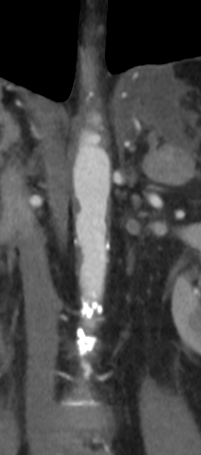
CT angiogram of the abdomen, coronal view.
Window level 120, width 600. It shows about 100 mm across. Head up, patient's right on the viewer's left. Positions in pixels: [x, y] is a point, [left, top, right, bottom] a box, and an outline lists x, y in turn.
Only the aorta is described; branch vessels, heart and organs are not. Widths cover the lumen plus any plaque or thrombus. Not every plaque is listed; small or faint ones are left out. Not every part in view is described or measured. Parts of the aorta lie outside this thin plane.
Findings:
Aorta from the diaphragm to the abdominal part [70, 85, 114, 332]: not aneurysmal, dissected or narrowed, cut off-center by this plane. Contrast-filled lumen: [91, 176]. Non-calcified plaque or thrombus: outline [73, 200, 77, 200, 81, 206, 76, 219, 78, 236, 76, 239, 72, 238, 70, 229, 71, 211, 75, 209, 72, 206]; outline [80, 85, 88, 85, 89, 92, 93, 85, 103, 88, 100, 94, 104, 98, 104, 114, 110, 119, 106, 144, 113, 151, 112, 159, 100, 149, 98, 134, 81, 133, 78, 129, 81, 114, 77, 110, 83, 104]; outline [108, 195, 111, 197, 110, 201, 114, 209, 110, 215, 111, 237, 105, 239, 104, 215]. Wall calcification: [80, 332]; [89, 313].
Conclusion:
No aneurysm, dissection or stenosis here. Atherosclerosis, with calcified plaque and non-calcified plaque or thrombus.